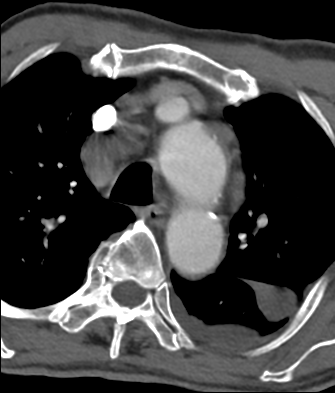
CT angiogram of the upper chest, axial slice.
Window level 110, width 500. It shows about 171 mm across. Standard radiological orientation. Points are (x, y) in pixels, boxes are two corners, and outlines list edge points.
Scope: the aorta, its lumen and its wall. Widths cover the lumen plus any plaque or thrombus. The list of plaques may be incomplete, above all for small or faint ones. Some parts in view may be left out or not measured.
Findings:
Aortic arch outline (173, 123) (202, 128) (216, 141) (227, 161) (220, 197) (213, 205) (213, 213) (219, 217) (222, 227) (222, 245) (218, 261) (210, 269) (200, 273) (179, 270) (170, 261) (166, 244) (166, 227) (174, 212) (194, 211) (199, 207) (197, 202) (181, 202) (159, 168) (161, 138): not aneurysmal, dissected or narrowed, cut lengthwise, about 32 mm wide. Wall calcification: (212, 215).
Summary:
No aneurysm, dissection or stenosis here. Atherosclerosis, with calcified plaque.